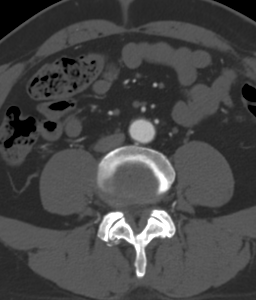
Axial CT angiography image of the abdomen.
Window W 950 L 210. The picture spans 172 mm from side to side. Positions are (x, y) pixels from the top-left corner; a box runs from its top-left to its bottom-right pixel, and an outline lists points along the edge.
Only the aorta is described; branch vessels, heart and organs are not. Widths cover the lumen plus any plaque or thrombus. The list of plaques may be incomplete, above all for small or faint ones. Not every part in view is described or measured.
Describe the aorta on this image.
[{"segment": "abdominal aorta", "location": "(130, 120)-(154, 142)", "finding": "not aneurysmal, dissected or narrowed", "size": "17 x 15 mm"}]